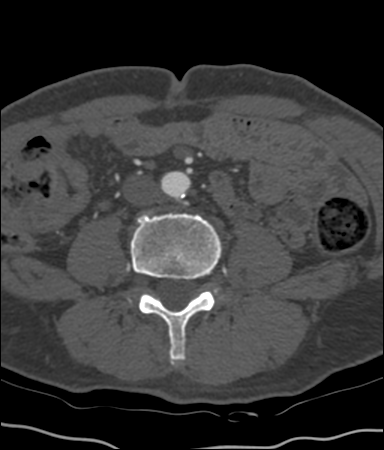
Axial CT angiogram image of the abdomen.
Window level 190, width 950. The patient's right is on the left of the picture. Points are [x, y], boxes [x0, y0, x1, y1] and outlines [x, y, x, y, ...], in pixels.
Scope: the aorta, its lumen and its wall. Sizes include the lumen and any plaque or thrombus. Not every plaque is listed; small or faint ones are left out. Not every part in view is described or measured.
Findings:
Abdominal aorta [162, 173, 189, 198]: not aneurysmal, dissected or narrowed. Patent lumen: near 360 HU. Calcified plaque: [183, 195], on the left posterior side.
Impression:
No aneurysm, dissection or stenosis here. Atherosclerosis, with aortic wall calcification.